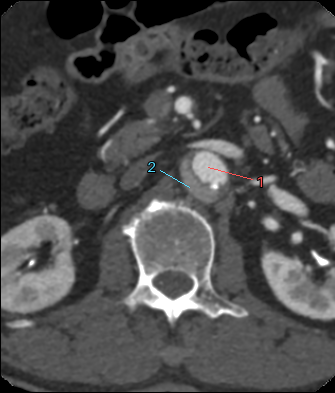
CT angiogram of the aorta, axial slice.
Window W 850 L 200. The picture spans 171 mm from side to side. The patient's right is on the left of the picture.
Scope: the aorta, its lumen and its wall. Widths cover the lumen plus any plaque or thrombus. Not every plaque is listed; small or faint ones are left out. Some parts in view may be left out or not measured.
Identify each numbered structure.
1. True lumen of the aorta.
2. False lumen of the aorta.
Dissection of the aorta.